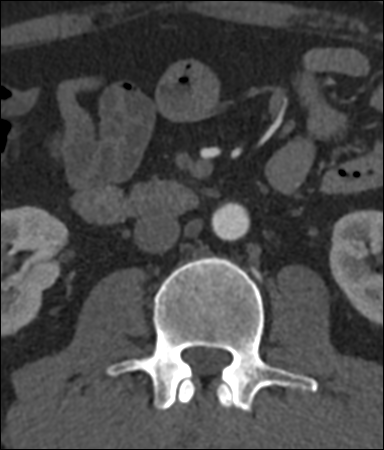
Axial CT angiogram image of the abdomen.
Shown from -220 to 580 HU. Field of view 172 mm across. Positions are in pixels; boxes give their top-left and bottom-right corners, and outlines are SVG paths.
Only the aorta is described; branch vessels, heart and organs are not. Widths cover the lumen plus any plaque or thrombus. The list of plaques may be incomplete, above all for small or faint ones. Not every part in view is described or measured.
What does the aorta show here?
Abdominal aorta: x1=213 y1=204 x2=246 y2=237
- finding: not aneurysmal, dissected or narrowed
- size: diameter about 15 mm